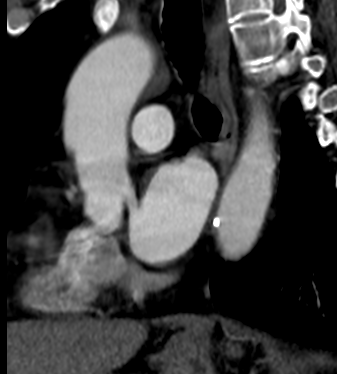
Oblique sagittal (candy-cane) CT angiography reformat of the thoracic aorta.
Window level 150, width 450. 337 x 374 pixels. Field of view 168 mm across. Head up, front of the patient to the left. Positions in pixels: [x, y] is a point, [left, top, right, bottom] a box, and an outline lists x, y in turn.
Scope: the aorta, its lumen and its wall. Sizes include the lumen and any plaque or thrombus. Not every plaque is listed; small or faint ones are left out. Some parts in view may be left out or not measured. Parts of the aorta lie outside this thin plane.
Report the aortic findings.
Aorta from the ascending part to the arch [64, 33, 152, 142]: no aneurysm, dissection or stenosis, greatest width here about 33 mm.
Descending thoracic aorta outline [261, 116, 267, 127, 266, 136, 274, 163, 270, 177, 270, 193, 263, 219, 250, 244, 243, 251, 229, 254, 226, 253, 216, 228, 219, 208, 225, 187, 237, 169, 252, 137, 253, 121, 259, 120, 260, 122]: not aneurysmal, dissected or narrowed, up to about 22 mm wide on this picture. Calcified plaque: [216, 222].